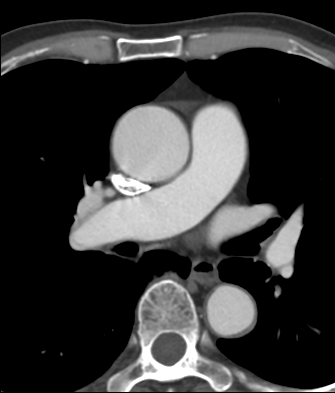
Axial CT angiogram image of the chest.
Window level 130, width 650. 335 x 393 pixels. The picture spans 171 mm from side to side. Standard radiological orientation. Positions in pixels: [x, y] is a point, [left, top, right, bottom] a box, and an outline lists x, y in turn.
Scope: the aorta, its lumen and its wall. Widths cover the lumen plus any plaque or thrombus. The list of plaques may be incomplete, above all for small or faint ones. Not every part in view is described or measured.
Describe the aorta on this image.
Ascending aorta [113, 106, 189, 181]: wider than usual, about 40 mm across.
Descending thoracic aorta [204, 286, 253, 334]: no aneurysm, dissection or stenosis, 27 x 25 mm.